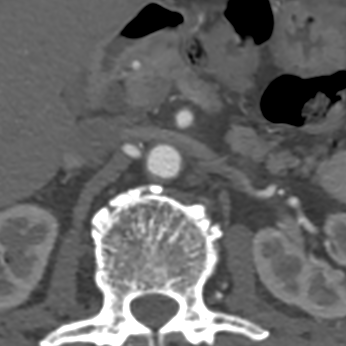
Axial CT angiogram image of the abdomen.
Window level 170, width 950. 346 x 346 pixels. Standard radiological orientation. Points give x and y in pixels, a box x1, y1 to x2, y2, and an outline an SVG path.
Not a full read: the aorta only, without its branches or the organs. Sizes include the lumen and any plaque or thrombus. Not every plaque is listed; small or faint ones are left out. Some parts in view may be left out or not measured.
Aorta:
Abdominal aorta x1=149 y1=146 x2=178 y2=177: single lumen, without aneurysm or stenosis.
Impression:
No aneurysm, dissection or stenosis here.